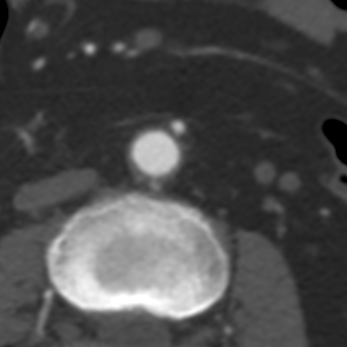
Transverse CT angiogram image through the abdomen.
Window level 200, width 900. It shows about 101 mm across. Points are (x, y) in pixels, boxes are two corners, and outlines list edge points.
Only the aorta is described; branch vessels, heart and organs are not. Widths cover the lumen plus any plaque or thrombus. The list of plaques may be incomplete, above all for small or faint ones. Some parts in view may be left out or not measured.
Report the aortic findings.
Abdominal aorta (131, 131)-(179, 174): no aneurysm, dissection or stenosis, 14 x 13 mm.